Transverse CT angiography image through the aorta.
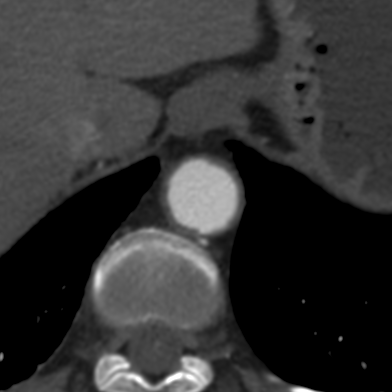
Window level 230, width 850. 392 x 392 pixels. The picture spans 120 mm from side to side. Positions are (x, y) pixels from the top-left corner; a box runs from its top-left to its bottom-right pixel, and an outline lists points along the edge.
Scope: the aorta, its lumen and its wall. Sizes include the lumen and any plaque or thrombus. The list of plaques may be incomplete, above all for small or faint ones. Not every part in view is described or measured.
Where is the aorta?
Outline (198, 153) (225, 160) (238, 173) (245, 191) (238, 218) (225, 231) (207, 238) (180, 231) (167, 218) (160, 200) (167, 173) (180, 160).
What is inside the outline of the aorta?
Lumen: (203, 196).
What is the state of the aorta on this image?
No aneurysm, dissection or stenosis.
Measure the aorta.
About 26 mm across.